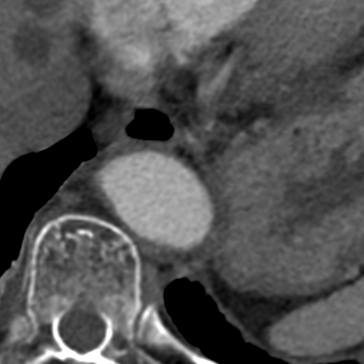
Axial CT angiography image of the aorta.
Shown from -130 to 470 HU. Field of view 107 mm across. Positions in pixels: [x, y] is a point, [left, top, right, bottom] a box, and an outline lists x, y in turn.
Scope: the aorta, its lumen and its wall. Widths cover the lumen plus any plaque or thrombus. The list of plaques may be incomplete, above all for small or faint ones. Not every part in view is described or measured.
Aorta:
Aorta outline [136, 151, 173, 156, 205, 188, 212, 204, 212, 220, 210, 229, 197, 244, 189, 248, 157, 244, 140, 237, 115, 212, 101, 188, 101, 170, 111, 160]: single lumen, without aneurysm or stenosis, about 24 mm wide, cut at a slant.
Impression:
No aneurysm, dissection or stenosis here.